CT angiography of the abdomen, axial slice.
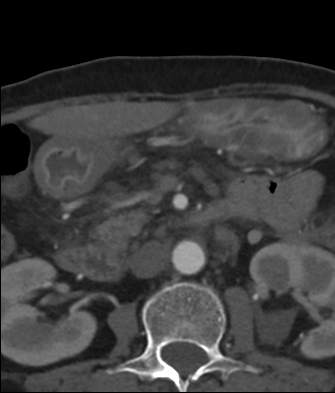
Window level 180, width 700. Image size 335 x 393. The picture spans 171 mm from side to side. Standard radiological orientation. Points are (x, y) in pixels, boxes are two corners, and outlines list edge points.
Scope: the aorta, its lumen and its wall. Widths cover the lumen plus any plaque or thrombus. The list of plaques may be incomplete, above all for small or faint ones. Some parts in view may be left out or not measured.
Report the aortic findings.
Abdominal aorta outline (184, 242) (196, 244) (202, 252) (203, 262) (194, 271) (181, 271) (173, 261) (174, 250): no aneurysm, dissection or stenosis, 16 x 15 mm. Contrast-filled lumen: near 270 HU.